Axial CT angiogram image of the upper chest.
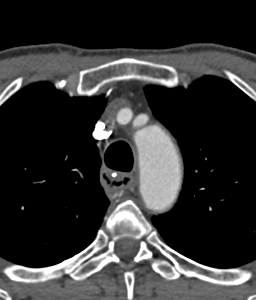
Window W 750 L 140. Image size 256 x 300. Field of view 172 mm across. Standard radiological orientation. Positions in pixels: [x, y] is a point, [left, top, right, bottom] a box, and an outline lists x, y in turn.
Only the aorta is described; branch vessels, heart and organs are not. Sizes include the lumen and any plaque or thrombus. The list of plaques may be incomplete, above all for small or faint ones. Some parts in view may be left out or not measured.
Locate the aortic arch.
Outline [149, 126, 157, 126, 169, 138, 177, 155, 179, 165, 179, 184, 175, 196, 172, 201, 162, 209, 150, 208, 145, 202, 140, 190, 139, 151, 135, 135, 143, 127].
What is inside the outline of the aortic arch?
Lumen: near 310 HU.
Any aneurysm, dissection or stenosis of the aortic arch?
Single lumen, without aneurysm or stenosis.
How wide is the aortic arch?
Seen along its length, about 26 mm in width.